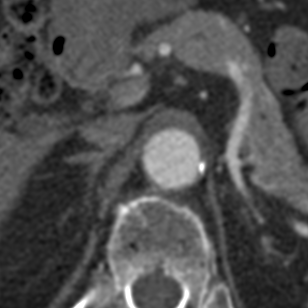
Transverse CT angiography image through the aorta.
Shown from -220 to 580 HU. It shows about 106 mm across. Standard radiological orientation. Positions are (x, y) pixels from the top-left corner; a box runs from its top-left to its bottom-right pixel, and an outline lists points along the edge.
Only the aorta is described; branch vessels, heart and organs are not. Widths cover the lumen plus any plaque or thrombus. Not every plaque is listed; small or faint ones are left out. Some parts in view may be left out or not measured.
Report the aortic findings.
[{"segment": "aorta", "location": "outline (166, 129) (186, 131) (203, 158) (203, 169) (187, 185) (177, 189) (162, 189) (144, 167) (144, 147) (156, 133)", "finding": "not aneurysmal, dissected or narrowed", "size": "measuring 21 by 20 mm", "wall calcification": "(201, 166), on the left side"}]